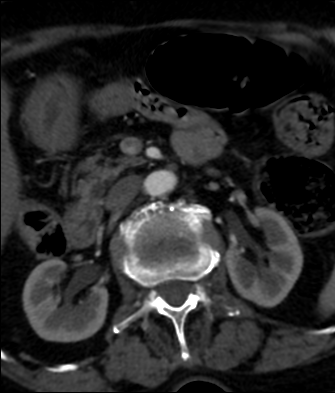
Axial CT angiography image of the abdomen.
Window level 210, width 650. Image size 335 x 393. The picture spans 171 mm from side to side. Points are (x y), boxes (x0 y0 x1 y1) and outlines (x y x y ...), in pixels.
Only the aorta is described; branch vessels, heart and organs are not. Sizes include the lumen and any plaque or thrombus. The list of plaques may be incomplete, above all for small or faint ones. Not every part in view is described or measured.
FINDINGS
Abdominal aorta (145 172 175 195): single lumen, without aneurysm or stenosis, short axis about 12 mm (oblique cut). Patent lumen: near 310 HU.
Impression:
No aneurysm, dissection or stenosis here.